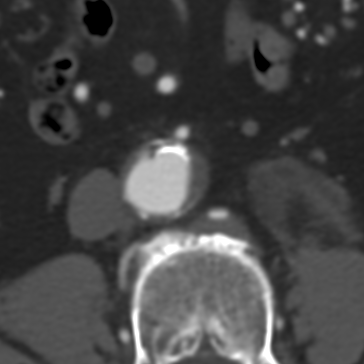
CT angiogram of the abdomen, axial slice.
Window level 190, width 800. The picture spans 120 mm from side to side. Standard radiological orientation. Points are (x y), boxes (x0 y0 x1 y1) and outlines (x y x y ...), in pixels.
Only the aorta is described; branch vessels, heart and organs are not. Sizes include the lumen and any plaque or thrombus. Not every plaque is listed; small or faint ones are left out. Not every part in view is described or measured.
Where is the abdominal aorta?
(122 141 205 221).
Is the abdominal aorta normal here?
Wider than usual; no dissection or stenosis.
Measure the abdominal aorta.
Measuring 29 by 25 mm.
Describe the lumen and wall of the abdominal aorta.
Contrast-filled lumen: (157 187). Non-calcified plaque or thrombus: (134 157), on the right anterior side; outline (191 151 205 164 205 186 196 199 188 202 194 163), along the left wall. Wall calcification: (167 149), on the anterior side.